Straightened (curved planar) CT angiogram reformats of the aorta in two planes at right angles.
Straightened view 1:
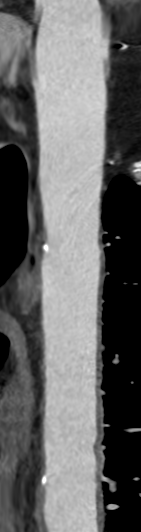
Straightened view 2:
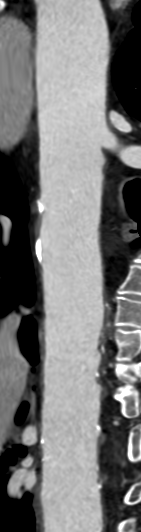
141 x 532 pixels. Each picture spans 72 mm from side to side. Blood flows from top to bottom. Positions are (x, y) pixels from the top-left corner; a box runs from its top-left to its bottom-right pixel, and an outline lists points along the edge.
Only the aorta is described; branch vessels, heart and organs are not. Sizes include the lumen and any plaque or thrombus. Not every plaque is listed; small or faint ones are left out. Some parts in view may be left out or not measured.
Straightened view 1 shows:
Aorta from the ascending part to the descending thoracic part (33, 0)-(108, 531): wider than usual in the descending part. Non-calcified plaque or thrombus: (41, 522); (99, 510). Wall calcification: (44, 480); (45, 246).
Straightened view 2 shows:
Aorta from the ascending part to the descending thoracic part (33, 0)-(115, 531): mild dilatation in the descending part. Non-calcified plaque or thrombus: (39, 510). Wall calcification: (38, 249); (41, 208); (98, 428).
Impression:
Mild dilatation of the descending thoracic aorta. Calcified plaque and non-calcified plaque or thrombus.